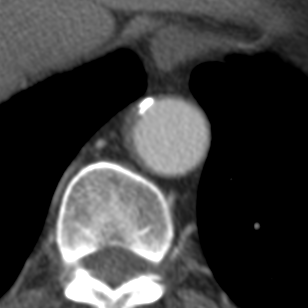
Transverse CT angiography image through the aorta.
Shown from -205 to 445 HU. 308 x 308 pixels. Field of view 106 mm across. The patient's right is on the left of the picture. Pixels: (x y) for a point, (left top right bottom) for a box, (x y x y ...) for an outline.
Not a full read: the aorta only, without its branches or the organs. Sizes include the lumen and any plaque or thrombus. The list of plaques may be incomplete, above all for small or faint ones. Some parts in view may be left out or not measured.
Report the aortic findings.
Aorta: (123 98 206 173)
- finding: single lumen, without aneurysm or stenosis
- size: measuring 30 by 26 mm
- non-calcified wall material: outline (132 107 139 115 132 137 136 151 146 164 145 169 133 161 123 141 123 122), on the right side, about 40 HU
- wall calcification: (147 102), on the right anterior side